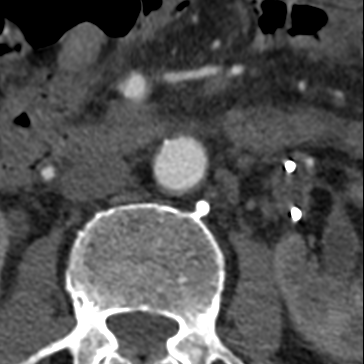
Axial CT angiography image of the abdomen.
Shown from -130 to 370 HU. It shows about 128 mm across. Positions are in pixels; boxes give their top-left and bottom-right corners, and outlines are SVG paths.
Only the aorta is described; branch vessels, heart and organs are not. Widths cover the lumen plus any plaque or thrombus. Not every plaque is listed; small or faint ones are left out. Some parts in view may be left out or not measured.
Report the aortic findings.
Abdominal aorta x1=150 y1=137 x2=206 y2=195: not aneurysmal, dissected or narrowed, measuring 21 by 20 mm. Lumen: near 230 HU.